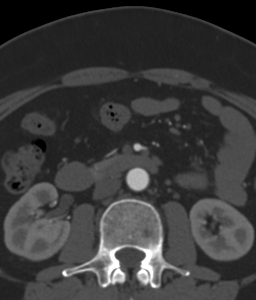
Transverse CT angiography image through the abdomen.
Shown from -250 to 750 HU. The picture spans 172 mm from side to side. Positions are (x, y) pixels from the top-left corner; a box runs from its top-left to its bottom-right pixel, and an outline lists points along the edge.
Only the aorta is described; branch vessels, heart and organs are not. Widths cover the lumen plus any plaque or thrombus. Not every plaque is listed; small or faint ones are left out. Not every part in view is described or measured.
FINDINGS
Abdominal aorta (127, 168)-(147, 189): single lumen, without aneurysm or stenosis, diameter about 15 mm. Lumen: near 450 HU.
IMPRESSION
No aneurysm, dissection or stenosis here.